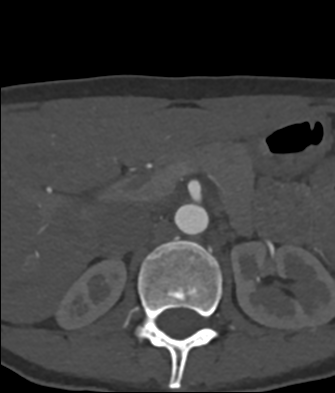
Transverse CT angiogram image through the abdomen.
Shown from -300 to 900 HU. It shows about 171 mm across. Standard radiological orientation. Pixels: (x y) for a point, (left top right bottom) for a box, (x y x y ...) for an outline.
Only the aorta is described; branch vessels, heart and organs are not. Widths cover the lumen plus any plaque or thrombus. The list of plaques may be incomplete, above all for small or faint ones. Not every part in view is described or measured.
Aorta:
Abdominal aorta (176 206 206 232): single lumen, without aneurysm or stenosis, measuring 16 by 14 mm. Patent lumen: near 470 HU.
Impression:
No aneurysm, dissection or stenosis here.